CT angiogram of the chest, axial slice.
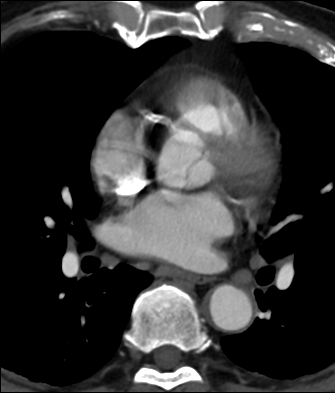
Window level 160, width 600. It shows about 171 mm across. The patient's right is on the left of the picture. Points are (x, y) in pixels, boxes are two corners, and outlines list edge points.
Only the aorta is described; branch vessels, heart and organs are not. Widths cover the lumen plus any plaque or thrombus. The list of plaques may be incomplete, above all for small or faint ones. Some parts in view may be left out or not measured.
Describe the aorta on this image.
Descending thoracic aorta (203, 280)-(258, 336): no aneurysm, dissection or stenosis, 29 x 29 mm. Patent lumen: outline (224, 286) (230, 286) (240, 291) (247, 298) (251, 307) (248, 321) (235, 329) (217, 325) (212, 316) (212, 295) (218, 288), about 270 HU. Non-calcified wall material: (249, 293), nearly circumferential, near 40 HU.